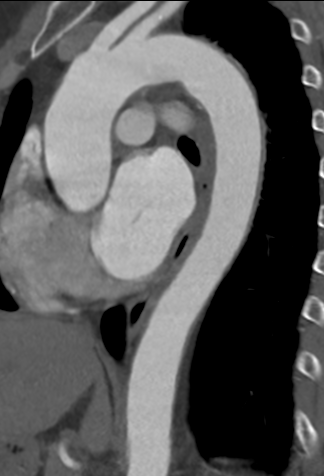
CT angiography, oblique sagittal view along the aortic arch.
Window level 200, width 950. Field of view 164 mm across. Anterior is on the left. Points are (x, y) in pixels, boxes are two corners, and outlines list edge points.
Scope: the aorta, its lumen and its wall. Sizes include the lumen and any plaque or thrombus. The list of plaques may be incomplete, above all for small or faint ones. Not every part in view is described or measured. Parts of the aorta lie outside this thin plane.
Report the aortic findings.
Aorta from the ascending part to the diaphragm: outline (135, 35) (185, 36) (223, 55) (251, 92) (260, 130) (257, 182) (243, 236) (181, 349) (165, 475) (127, 475) (128, 390) (153, 311) (208, 219) (217, 170) (210, 115) (180, 80) (132, 92) (112, 118) (104, 196) (83, 211) (65, 203) (45, 160) (46, 115) (74, 59)
- finding: single lumen, without aneurysm or stenosis
- size: up to about 33 mm wide on this picture